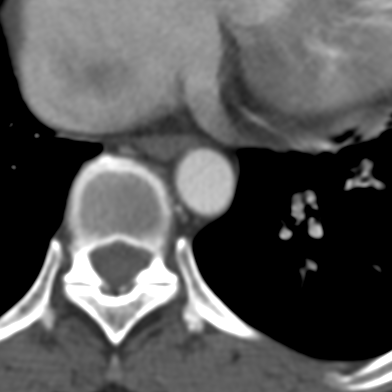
CT angiography of the chest, axial slice.
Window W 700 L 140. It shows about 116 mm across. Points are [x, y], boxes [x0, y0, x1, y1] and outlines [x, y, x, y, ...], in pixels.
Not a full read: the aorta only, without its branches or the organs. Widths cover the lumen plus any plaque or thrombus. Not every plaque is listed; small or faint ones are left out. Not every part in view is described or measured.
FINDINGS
Descending thoracic aorta [180, 154, 229, 209]: normal, measuring 17 by 15 mm. Lumen: about 310 HU.
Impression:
Normal aorta here.